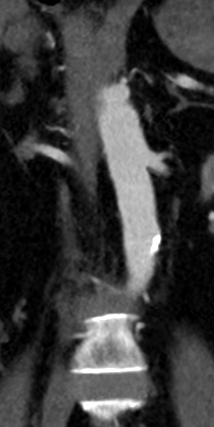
CT angiogram of the abdomen, coronal view.
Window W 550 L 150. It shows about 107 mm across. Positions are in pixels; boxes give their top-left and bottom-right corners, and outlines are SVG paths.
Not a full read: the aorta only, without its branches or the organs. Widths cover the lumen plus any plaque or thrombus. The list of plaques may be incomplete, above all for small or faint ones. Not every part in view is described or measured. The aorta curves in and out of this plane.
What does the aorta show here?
Abdominal aorta: outline M112 85L127 88L126 102L138 120L147 148L145 170L153 195L154 218L161 234L158 243L150 250L154 254L149 276L138 289L129 285L132 274L125 249L123 217L99 125L102 103L98 95L104 87Z
- finding: not aneurysmal, dissected or narrowed
- size: up to about 20 mm wide on this picture
- calcified plaque: (x=155, y=244)